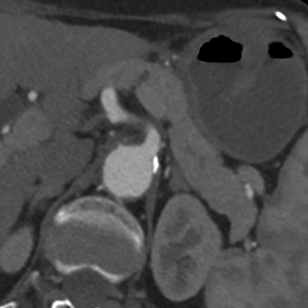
CT angiogram of the abdomen, axial slice.
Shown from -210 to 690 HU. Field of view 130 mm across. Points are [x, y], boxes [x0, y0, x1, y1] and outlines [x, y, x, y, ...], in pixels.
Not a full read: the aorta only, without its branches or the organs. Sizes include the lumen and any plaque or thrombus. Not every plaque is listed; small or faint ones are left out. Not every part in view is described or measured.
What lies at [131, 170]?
Lumen of the abdominal aorta.
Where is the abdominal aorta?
[105, 147, 158, 195].
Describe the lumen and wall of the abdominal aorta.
Lumen: about 340 HU. Calcified plaque: [155, 161], on the left side.
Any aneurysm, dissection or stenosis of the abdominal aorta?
Single lumen, without aneurysm or stenosis.
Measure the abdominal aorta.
24 x 20 mm.